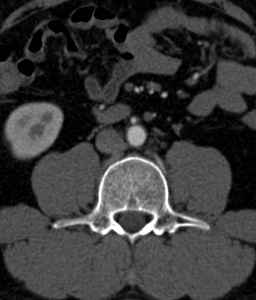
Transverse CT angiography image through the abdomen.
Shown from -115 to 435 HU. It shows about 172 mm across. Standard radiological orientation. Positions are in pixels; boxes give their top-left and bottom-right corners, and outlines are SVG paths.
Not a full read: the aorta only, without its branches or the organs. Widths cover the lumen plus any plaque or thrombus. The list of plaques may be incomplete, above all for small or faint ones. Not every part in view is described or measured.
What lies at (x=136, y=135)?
Contrast-filled lumen of the abdominal aorta.
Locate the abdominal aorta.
x1=128 y1=127 x2=144 y2=144.
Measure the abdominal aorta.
13 x 11 mm.
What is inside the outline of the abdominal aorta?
Contrast-filled lumen: near 250 HU.
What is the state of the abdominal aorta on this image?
Normal.